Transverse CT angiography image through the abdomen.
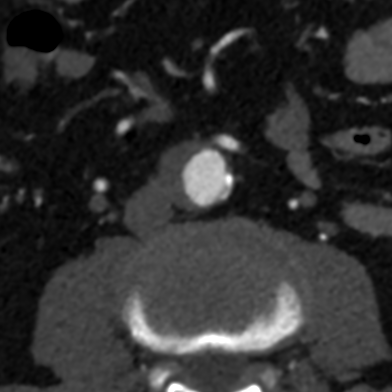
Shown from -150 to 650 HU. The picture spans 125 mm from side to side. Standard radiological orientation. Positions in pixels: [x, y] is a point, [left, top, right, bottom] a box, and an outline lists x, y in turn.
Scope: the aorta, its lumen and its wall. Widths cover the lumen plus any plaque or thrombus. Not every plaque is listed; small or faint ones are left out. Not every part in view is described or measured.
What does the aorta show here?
Abdominal aorta outline [186, 139, 205, 143, 233, 173, 225, 199, 195, 210, 176, 206, 163, 187, 165, 156, 176, 143]: non-enhancing thickening of the wall, about 22 mm across. Patent lumen: [203, 178], along the left wall, taking 50% of the vessel's area, about 430 HU. Wall thickening: outline [186, 139, 207, 145, 183, 169, 183, 187, 197, 205, 195, 210, 176, 206, 163, 187, 165, 156, 176, 143], on the right side. Wall calcification: [228, 179], along the left wall.